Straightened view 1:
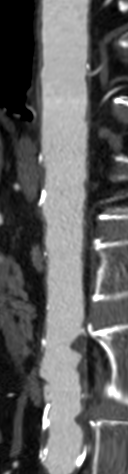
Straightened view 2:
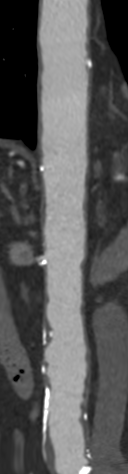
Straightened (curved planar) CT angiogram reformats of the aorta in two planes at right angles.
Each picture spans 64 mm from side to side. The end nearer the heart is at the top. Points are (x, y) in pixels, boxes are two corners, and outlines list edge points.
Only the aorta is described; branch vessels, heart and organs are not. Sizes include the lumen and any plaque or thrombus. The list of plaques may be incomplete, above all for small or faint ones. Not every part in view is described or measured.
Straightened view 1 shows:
Aorta from the descending thoracic part to the abdominal part outline (43, 0) (88, 1) (90, 127) (85, 135) (80, 251) (86, 346) (82, 370) (88, 389) (83, 401) (85, 458) (75, 473) (47, 473) (38, 462) (45, 393) (39, 375) (45, 354) (41, 340) (48, 313) (47, 223) (39, 206) (46, 181) (46, 168) (39, 162) (38, 43): single lumen, without aneurysm or stenosis, greatest width here about 25 mm. Non-calcified wall material: (45, 434); (78, 345); (80, 419). Wall calcification: (40, 158); (43, 194); (44, 342); (45, 424); (45, 451); (80, 460).
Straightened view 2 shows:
Aorta from the descending thoracic part to the abdominal part outline (43, 0) (87, 4) (91, 68) (78, 267) (79, 313) (85, 314) (85, 448) (92, 465) (81, 473) (52, 473) (42, 452) (42, 324) (49, 301) (43, 265) (46, 192) (38, 170): not aneurysmal, dissected or narrowed, greatest width here about 25 mm. Non-calcified wall material: (47, 384); (50, 456). Wall calcification: (47, 396); (83, 470); (89, 63).
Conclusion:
No aneurysm, dissection or stenosis here. Atherosclerosis, with calcified and non-calcified wall material.